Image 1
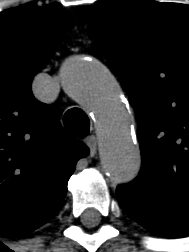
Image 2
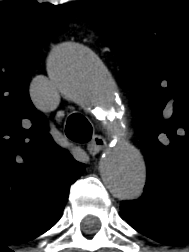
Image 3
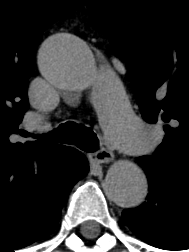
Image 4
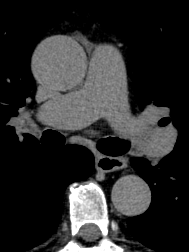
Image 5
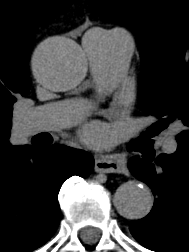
Axial CT series of the aorta from top to bottom.
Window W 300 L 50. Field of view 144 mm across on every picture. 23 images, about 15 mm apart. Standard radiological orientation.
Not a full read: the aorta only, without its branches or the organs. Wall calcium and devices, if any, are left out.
Images 1-5 pass through the ascending aorta, aortic arch and descending aorta.
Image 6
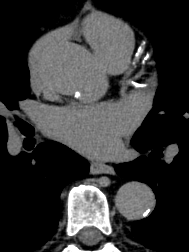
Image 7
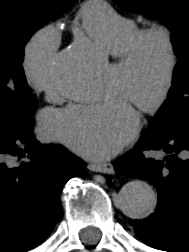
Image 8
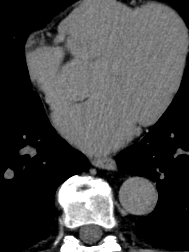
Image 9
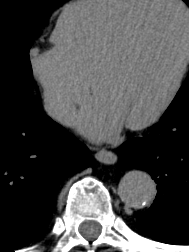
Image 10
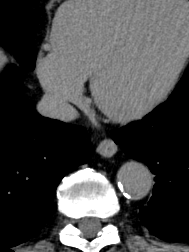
Images 6 to 10: ascending aorta and descending aorta.
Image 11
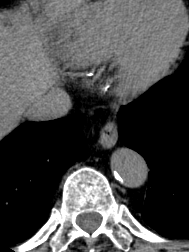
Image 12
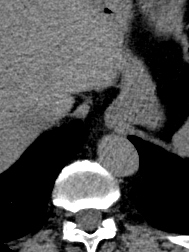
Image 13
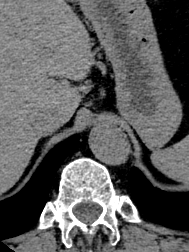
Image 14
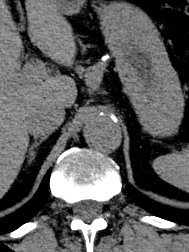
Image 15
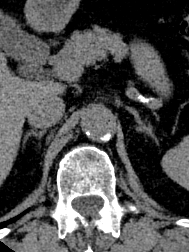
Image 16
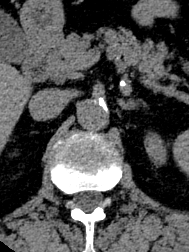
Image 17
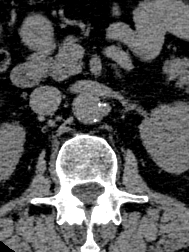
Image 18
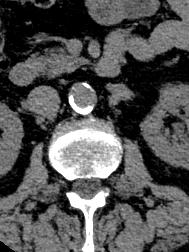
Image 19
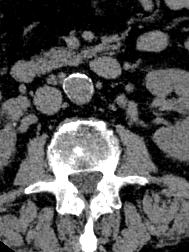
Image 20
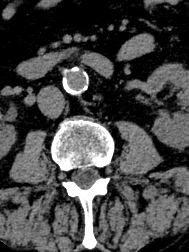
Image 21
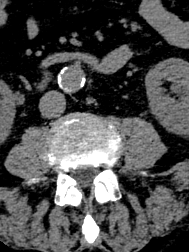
Images 17 to 21: abdominal aorta.
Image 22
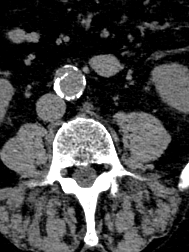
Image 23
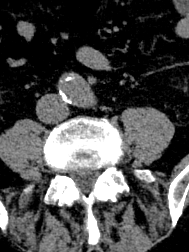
Images 22-23 pass through the abdominal aorta and aortic bifurcation.
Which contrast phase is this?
No intravenous contrast. Attenuation in the aorta is near 50 HU.
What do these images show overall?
No significant aortic disease.